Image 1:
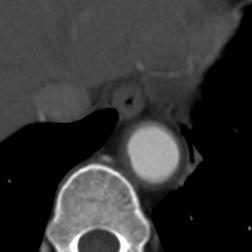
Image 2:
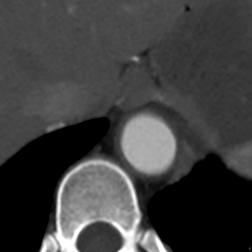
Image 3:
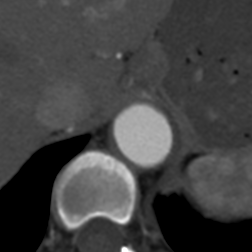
Consecutive axial CT angiogram images running from head to feet.
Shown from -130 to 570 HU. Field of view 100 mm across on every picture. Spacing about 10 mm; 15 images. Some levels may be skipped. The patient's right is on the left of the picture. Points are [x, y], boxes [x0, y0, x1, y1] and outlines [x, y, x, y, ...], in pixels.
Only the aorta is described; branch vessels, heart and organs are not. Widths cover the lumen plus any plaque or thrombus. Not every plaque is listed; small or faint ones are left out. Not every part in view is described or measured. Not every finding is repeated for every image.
Image 2. Aorta [122, 115, 175, 171]: not aneurysmal, dissected or narrowed, measuring 24 by 21 mm.
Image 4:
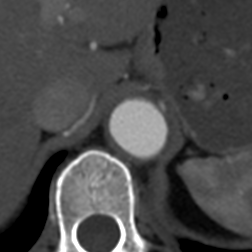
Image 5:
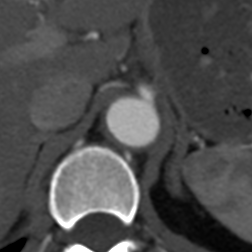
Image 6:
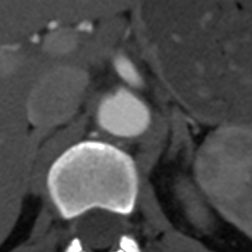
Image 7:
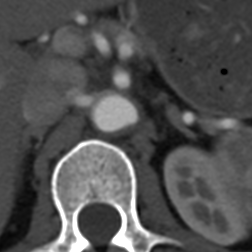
Image 7. Abdominal aorta [93, 95, 136, 131]: not aneurysmal, dissected or narrowed, 17 x 14 mm.
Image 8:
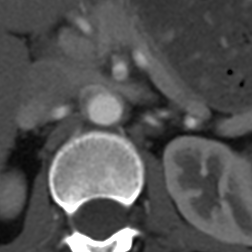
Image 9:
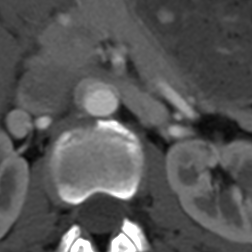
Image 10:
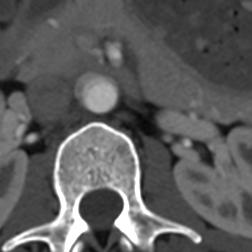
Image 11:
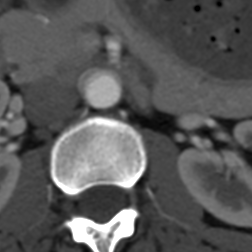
Image 9. Abdominal aorta [75, 80, 117, 116]: single lumen, without aneurysm or stenosis, short axis about 13 mm (oblique cut). Lumen: [99, 100].
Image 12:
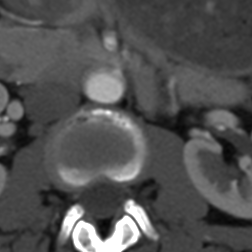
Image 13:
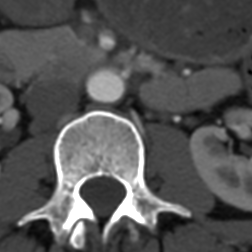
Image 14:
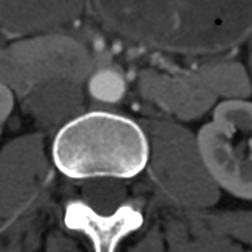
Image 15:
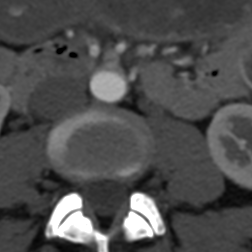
Image 12. Abdominal aorta [86, 73, 122, 102]: not aneurysmal, dissected or narrowed, short axis about 12 mm (oblique cut).
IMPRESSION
No aneurysm, dissection or stenosis on these images.